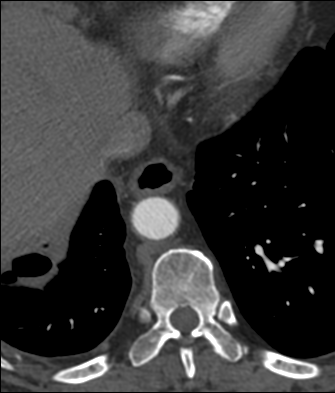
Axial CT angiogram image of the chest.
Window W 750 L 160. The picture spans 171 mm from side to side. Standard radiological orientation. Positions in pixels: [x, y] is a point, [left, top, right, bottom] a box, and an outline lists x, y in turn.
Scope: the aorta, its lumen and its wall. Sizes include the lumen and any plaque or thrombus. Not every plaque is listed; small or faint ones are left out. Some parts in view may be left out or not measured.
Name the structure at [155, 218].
Lumen of the descending aorta.
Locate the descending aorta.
[134, 198, 176, 237].
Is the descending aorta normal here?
Not aneurysmal, dissected or narrowed.
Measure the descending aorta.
Measuring 22 by 20 mm.
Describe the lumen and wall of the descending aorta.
Lumen: near 350 HU.